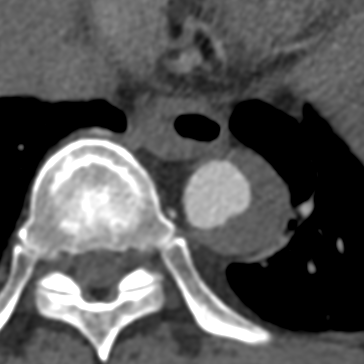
CT angiography of the chest, axial slice.
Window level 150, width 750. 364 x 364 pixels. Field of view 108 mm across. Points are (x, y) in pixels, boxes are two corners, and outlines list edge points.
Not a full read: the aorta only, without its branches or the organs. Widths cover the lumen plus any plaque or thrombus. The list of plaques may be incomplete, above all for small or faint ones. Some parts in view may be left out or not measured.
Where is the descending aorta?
(184, 150)-(289, 255).
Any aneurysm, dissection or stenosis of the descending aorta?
Non-enhancing wall thickening beside a narrowed lumen.
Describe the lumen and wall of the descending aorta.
Patent lumen: outline (212, 161) (227, 161) (244, 176) (248, 182) (248, 204) (223, 223) (200, 228) (188, 218) (186, 189) (190, 178), on the right anterior side, taking 40% of the vessel's area, near 300 HU. Wall thickening: (260, 220), on the left posterior side, about 50 HU.
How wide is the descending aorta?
32 x 30 mm.